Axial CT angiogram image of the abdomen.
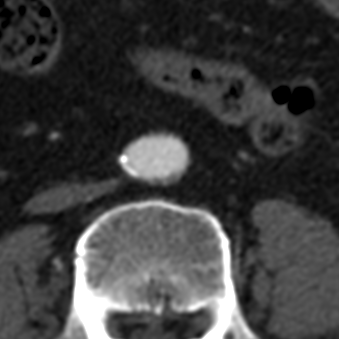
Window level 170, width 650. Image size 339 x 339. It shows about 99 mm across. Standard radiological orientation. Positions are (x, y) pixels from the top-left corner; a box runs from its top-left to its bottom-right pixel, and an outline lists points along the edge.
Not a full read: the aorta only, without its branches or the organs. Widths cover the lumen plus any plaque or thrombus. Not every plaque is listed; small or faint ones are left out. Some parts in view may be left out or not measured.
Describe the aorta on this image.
Abdominal aorta: (122, 137)-(186, 182)
- finding: without aneurysm or stenosis
- size: at or near the bifurcation, short axis about 13 mm
- patent lumen: outline (155, 137) (171, 137) (183, 146) (183, 168) (167, 175) (143, 177) (129, 161) (128, 150) (141, 139), about 320 HU
- wall calcification: (123, 159), along the right wall